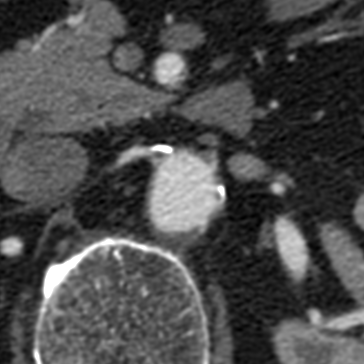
CT angiography of the abdomen, axial slice.
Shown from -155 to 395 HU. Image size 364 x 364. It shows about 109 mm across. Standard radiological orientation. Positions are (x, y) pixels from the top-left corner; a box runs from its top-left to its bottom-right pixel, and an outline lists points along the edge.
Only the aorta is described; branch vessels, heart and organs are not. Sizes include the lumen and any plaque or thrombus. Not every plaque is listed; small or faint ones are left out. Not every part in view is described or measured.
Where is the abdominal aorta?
(145, 146)-(226, 241).
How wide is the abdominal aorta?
About 23 mm wide, cut at a slant.
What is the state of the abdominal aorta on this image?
Not aneurysmal, dissected or narrowed.
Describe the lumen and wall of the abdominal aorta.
Contrast-filled lumen: (182, 196), about 260 HU. Non-calcified plaque or thrombus: outline (195, 226) (201, 228) (201, 234) (194, 239) (177, 241) (162, 235) (164, 231) (188, 231), on the posterior side, near 50 HU. Calcified plaque: (165, 148), along the anterior wall; (221, 189), on the left side.